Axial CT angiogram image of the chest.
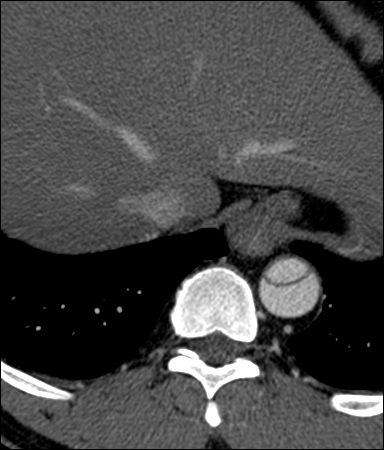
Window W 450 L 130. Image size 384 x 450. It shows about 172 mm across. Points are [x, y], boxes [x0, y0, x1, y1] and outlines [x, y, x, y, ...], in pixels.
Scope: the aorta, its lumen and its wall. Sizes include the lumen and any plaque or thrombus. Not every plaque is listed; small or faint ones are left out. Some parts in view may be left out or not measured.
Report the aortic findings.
Descending thoracic aorta [260, 258, 317, 315]: dissection, with two lumens, 26 x 26 mm. True lumen: outline [290, 258, 296, 258, 306, 267, 306, 271, 288, 281, 279, 281, 267, 276, 271, 266], along the anterior wall, about 200 HU. False lumen: outline [309, 275, 313, 275, 317, 281, 317, 297, 314, 305, 302, 314, 276, 314, 261, 300, 262, 280, 269, 285, 275, 285, 276, 288, 288, 287], along the posterior wall, near 200 HU.